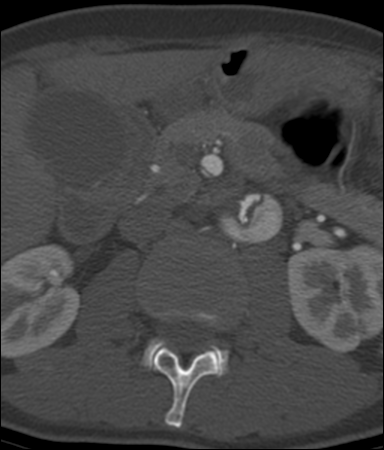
CT angiogram of the abdomen, axial slice.
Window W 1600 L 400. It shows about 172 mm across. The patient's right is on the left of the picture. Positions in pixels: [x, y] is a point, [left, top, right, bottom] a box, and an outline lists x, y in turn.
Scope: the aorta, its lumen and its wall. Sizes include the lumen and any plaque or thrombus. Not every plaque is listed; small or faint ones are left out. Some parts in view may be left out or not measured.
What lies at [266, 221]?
False lumen of the abdominal aorta.
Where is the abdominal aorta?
[222, 194, 281, 242].
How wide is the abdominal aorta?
Measuring 27 by 21 mm.
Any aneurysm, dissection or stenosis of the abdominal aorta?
Dissected, with a true and a false lumen.
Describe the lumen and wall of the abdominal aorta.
True lumen: [228, 219], on the right side; [241, 216], on the right side; [247, 202], on the anterior side. False lumen: [266, 221], along the left posterior wall, near 390 HU.